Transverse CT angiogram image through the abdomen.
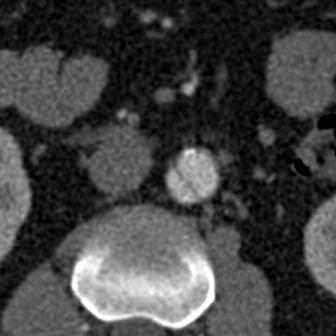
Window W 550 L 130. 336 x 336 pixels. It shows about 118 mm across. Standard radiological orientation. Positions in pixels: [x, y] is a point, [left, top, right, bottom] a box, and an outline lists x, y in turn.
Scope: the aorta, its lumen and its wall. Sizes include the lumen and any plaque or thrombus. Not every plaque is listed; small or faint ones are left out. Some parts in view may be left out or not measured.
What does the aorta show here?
Abdominal aorta [168, 150, 216, 202]: dissected, with a true and a false lumen, 19 x 16 mm. True lumen: outline [194, 152, 204, 153, 214, 167, 215, 185, 206, 196, 196, 194, 192, 182, 183, 179, 179, 167, 183, 154], along the left anterior wall, about 220 HU. False lumen: outline [172, 172, 195, 195, 194, 200, 181, 202, 173, 194, 168, 185, 168, 176], on the right posterior side, near 220 HU.